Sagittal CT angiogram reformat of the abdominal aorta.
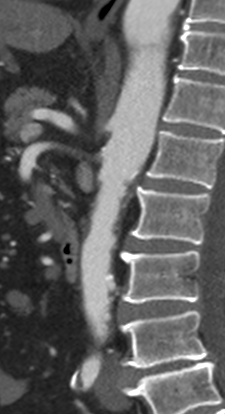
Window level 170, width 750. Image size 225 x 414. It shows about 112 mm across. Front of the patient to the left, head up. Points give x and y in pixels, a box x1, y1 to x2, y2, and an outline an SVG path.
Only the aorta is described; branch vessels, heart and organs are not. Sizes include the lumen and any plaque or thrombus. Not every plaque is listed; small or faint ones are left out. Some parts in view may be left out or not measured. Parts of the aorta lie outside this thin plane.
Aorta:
Aorta from the descending thoracic part to the abdominal part outline M132 0H178L179 10L161 55L151 144L125 208L116 210L122 216L106 271L116 291L106 308L111 332L98 333L86 307L82 236L99 204L102 149L113 136L110 120L135 63L125 32Z: no aneurysm, dissection or stenosis, greatest width here about 23 mm. Non-calcified wall material: outline M91 216L93 222L90 232L86 238H83L88 218Z; outline M119 211L122 216L118 228L114 230L117 232L115 238L112 236L111 229Z; outline M124 180L134 181L135 184L132 186V192L125 205L120 207L119 198L125 194L126 188L123 185Z. Calcified plaque: (x=107, y=278).
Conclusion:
No aneurysm, dissection or stenosis here. Atherosclerosis, with calcified and non-calcified wall material.